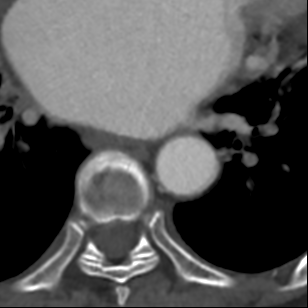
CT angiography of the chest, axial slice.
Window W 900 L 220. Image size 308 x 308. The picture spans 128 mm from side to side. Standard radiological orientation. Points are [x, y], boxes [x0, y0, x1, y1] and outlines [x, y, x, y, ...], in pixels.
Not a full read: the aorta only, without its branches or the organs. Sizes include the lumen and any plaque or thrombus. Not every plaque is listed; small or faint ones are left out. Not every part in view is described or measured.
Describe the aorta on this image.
Descending thoracic aorta [158, 139, 214, 193]: no aneurysm, dissection or stenosis, measuring 24 by 22 mm.